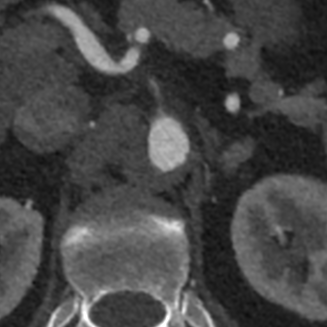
Axial CT angiography image of the abdomen.
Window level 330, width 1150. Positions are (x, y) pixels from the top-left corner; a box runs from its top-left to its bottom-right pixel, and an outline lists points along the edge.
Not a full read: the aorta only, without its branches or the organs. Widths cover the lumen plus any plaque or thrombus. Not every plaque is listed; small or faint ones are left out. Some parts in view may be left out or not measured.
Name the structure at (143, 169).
False lumen of the abdominal aorta.
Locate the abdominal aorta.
Outline (162, 114) (181, 125) (188, 139) (188, 151) (183, 161) (183, 172) (169, 186) (156, 189) (141, 184) (134, 177) (129, 167) (129, 154).
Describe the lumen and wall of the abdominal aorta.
True lumen: outline (163, 114) (179, 123) (188, 140) (186, 158) (169, 170) (156, 166) (148, 151) (150, 128), along the left anterior wall, near 520 HU. False lumen: (143, 169), along the right posterior wall, about 60 HU.
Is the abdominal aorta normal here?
Dissection.